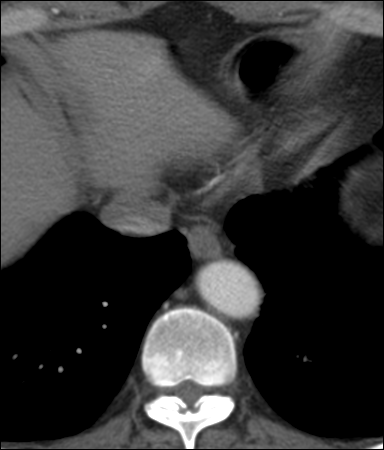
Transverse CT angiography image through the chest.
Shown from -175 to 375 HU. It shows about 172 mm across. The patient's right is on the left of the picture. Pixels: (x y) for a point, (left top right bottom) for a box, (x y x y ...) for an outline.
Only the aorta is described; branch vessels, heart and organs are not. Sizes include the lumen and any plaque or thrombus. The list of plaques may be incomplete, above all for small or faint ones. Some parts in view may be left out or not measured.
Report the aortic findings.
Descending thoracic aorta: outline (216 263 238 266 254 282 257 299 250 312 242 315 228 314 210 303 203 295 200 274 208 266)
- finding: single lumen, without aneurysm or stenosis
- size: short axis about 21 mm (oblique cut)
- contrast-filled lumen: near 220 HU